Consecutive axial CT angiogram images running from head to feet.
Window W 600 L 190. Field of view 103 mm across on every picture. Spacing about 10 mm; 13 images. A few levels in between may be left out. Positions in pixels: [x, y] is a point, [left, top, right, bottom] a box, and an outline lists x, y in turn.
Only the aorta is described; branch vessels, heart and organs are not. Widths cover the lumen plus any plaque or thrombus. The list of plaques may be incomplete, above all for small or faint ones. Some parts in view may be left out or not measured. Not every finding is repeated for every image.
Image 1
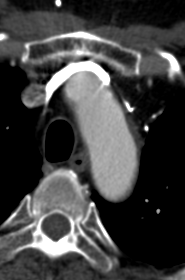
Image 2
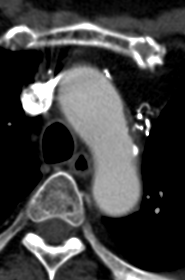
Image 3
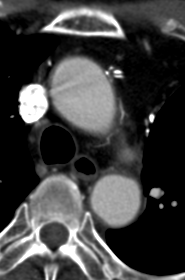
Image 1. Aortic arch outline [84, 76, 95, 77, 111, 94, 123, 114, 126, 128, 134, 143, 135, 166, 132, 176, 126, 188, 116, 196, 107, 196, 96, 183, 92, 170, 89, 144, 86, 142, 80, 125, 78, 103, 67, 95, 67, 85, 72, 80]: no aneurysm, dissection or stenosis, cut lengthwise, about 25 mm wide.
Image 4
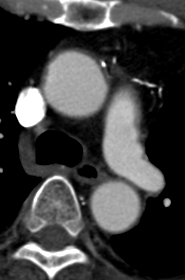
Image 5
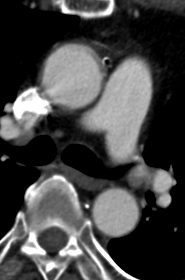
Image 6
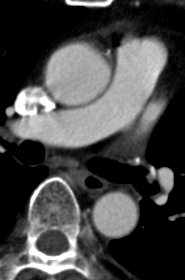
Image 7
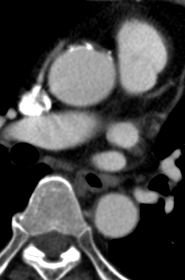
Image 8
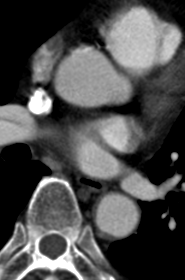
Image 5. Ascending aorta [43, 46, 100, 106]: not aneurysmal, dissected or narrowed, diameter about 33 mm. Descending aorta [94, 190, 137, 235]: no aneurysm, dissection or stenosis, diameter about 25 mm.
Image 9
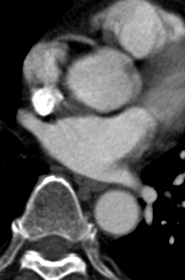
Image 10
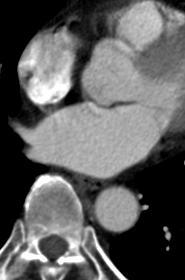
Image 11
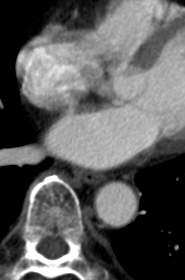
Image 10. Descending aorta [97, 189, 136, 230]: not aneurysmal, dissected or narrowed, 23 x 22 mm.
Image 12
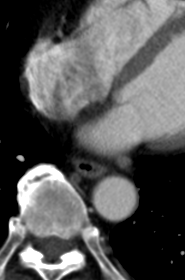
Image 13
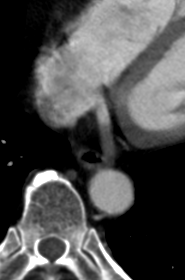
Image 12. Descending aorta [95, 178, 134, 218]: single lumen, without aneurysm or stenosis, about 22 mm across.
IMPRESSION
No dissection or stenosis on these images. Atherosclerosis, with calcified plaque and non-calcified plaque or thrombus.